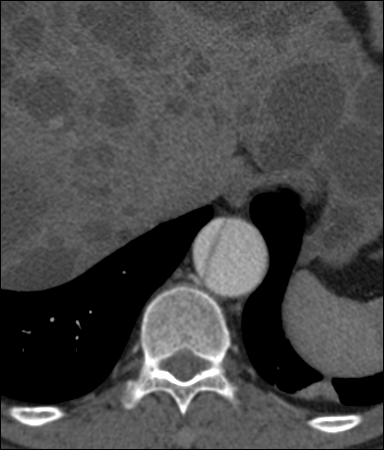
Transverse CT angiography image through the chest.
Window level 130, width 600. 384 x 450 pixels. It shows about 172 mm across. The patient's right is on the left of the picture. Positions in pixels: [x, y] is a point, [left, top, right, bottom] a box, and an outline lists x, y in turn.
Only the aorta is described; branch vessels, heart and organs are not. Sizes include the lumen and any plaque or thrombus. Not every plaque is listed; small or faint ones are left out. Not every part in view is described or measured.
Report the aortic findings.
Descending thoracic aorta [195, 219, 264, 294]: dissected, with a true and a false lumen, 34 x 31 mm. True lumen: outline [216, 219, 222, 219, 222, 224, 209, 245, 204, 260, 204, 271, 200, 272, 195, 261, 195, 243, 203, 229], along the right anterior wall. False lumen: outline [229, 221, 249, 225, 260, 239, 264, 250, 263, 267, 260, 269, 257, 282, 238, 294, 219, 293, 206, 281, 210, 261], near 210 HU.